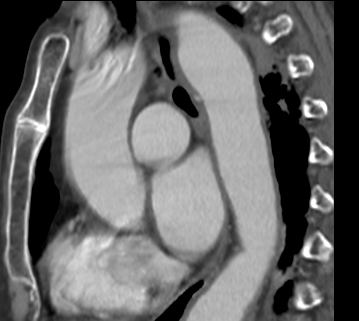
CT angiography, oblique sagittal view along the aortic arch.
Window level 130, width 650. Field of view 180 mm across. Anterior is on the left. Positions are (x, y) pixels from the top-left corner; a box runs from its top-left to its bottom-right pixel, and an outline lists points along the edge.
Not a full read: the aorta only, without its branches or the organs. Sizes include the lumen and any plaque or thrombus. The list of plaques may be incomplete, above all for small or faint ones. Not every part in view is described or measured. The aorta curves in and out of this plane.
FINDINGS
Ascending aorta outline (133, 45) (138, 45) (142, 51) (145, 68) (127, 121) (126, 142) (130, 151) (105, 156) (103, 159) (86, 161) (84, 164) (66, 166) (65, 120) (69, 98) (77, 75) (107, 48) (123, 48): not aneurysmal, dissected or narrowed, greatest width here about 31 mm.
Aorta from the arch to the diaphragm outline (190, 11) (222, 23) (241, 46) (256, 84) (257, 107) (269, 153) (277, 220) (274, 253) (241, 320) (186, 320) (197, 300) (243, 249) (235, 211) (220, 181) (208, 113) (182, 71) (174, 43) (177, 40) (170, 36) (177, 26) (178, 14): no aneurysm, dissection or stenosis, greatest width here about 31 mm. Non-calcified plaque or thrombus: (175, 34), near 50 HU.
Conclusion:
No aneurysm, dissection or stenosis here. Atherosclerosis, with non-calcified plaque or thrombus.